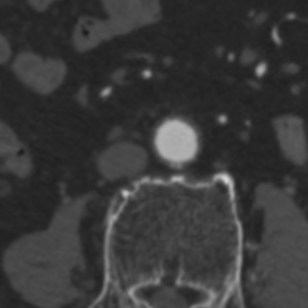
Transverse CT angiography image through the abdomen.
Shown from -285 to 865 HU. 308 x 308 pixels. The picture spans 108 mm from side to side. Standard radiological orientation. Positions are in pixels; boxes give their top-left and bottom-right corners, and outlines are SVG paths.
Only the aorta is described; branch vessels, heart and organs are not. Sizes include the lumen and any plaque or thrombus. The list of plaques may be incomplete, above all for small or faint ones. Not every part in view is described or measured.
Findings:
Abdominal aorta x1=155 y1=119 x2=196 y2=170: no aneurysm, dissection or stenosis, measuring 18 by 15 mm. Contrast-filled lumen: about 490 HU.
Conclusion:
No aneurysm, dissection or stenosis here.